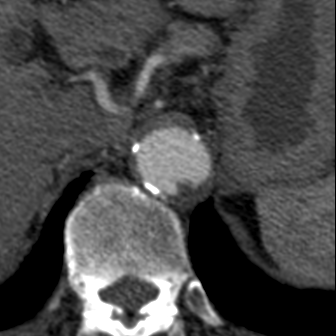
Transverse CT angiography image through the aorta.
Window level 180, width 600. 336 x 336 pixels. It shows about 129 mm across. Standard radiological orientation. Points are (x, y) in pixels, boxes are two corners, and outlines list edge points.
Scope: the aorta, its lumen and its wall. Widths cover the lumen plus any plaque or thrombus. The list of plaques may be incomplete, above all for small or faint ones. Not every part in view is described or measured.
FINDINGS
Aorta (134, 127)-(209, 196): no aneurysm, dissection or stenosis, diameter about 27 mm. Wall calcification: (135, 148), along the right wall; (154, 190), along the right posterior wall; (196, 137), along the left anterior wall.
IMPRESSION
No aneurysm, dissection or stenosis here. Calcified plaque.